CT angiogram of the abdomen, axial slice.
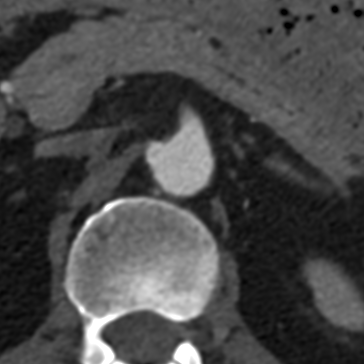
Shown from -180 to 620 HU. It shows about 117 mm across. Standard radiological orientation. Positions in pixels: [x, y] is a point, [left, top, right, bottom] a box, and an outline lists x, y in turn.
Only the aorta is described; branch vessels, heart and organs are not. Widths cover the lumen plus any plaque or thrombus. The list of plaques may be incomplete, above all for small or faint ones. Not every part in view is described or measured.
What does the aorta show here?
Abdominal aorta [149, 134, 210, 194]: not aneurysmal, dissected or narrowed, 20 x 20 mm.